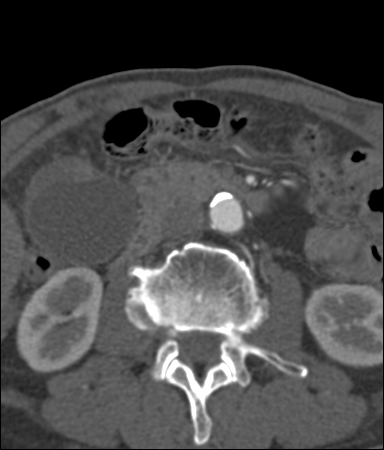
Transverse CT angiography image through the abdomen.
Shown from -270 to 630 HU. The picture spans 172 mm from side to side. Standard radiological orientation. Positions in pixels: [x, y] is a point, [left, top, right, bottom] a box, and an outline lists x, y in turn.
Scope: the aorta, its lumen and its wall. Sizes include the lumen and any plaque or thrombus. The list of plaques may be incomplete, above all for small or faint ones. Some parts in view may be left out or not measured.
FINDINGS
Abdominal aorta outline [219, 192, 230, 192, 239, 204, 242, 224, 236, 230, 215, 230, 212, 227, 210, 204]: no aneurysm, dissection or stenosis, short axis about 15 mm (oblique cut). Contrast-filled lumen: outline [232, 199, 239, 204, 242, 224, 236, 230, 221, 230, 213, 224, 210, 211, 214, 211, 222, 201], near 370 HU. Calcified plaque: [220, 196], on the anterior side.
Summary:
No aneurysm, dissection or stenosis here. Atherosclerosis, with aortic wall calcification.